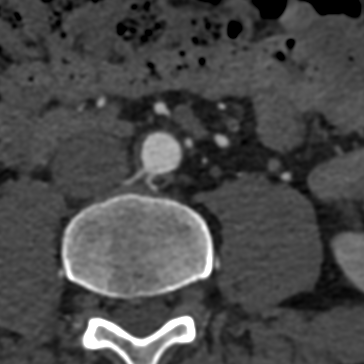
Axial CT angiogram image of the abdomen.
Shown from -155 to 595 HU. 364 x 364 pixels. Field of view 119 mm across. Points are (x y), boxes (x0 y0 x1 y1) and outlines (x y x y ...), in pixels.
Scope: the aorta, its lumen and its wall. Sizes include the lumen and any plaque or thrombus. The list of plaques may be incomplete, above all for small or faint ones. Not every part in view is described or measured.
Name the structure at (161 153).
Patent lumen of the abdominal aorta.
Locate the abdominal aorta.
Outline (153 133 167 133 180 148 180 158 169 171 148 173 144 169 142 146).
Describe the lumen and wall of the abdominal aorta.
Patent lumen: about 340 HU.
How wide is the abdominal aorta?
14 x 13 mm.
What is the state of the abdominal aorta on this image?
Normal.